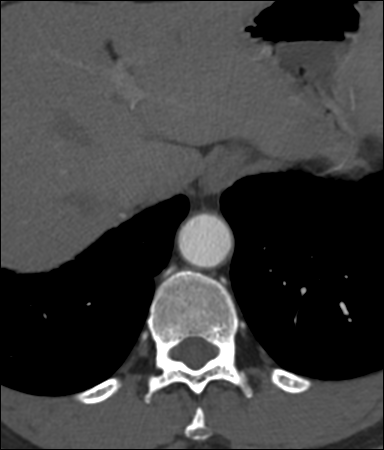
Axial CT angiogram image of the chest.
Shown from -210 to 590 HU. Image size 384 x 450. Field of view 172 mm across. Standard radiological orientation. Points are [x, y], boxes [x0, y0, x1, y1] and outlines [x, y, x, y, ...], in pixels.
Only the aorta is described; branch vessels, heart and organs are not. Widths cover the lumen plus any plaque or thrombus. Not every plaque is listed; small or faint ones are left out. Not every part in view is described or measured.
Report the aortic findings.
Descending aorta [182, 216, 228, 264]: single lumen, without aneurysm or stenosis, about 22 mm across.